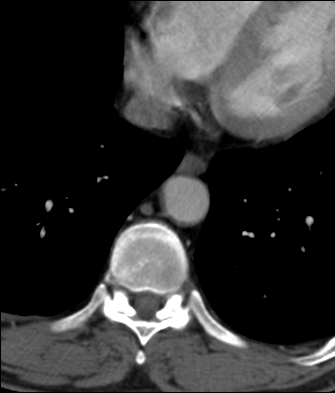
Axial CT angiogram image of the chest.
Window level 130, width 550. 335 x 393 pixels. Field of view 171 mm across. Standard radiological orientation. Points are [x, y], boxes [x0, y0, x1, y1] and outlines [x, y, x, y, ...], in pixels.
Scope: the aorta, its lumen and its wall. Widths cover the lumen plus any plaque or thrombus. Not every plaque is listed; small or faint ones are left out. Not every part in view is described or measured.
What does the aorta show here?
Descending aorta outline [177, 174, 189, 174, 197, 177, 206, 190, 205, 212, 195, 222, 177, 220, 162, 207, 161, 191, 166, 181]: not aneurysmal, dissected or narrowed, measuring 26 by 24 mm.